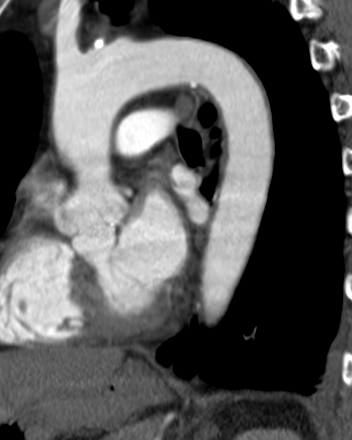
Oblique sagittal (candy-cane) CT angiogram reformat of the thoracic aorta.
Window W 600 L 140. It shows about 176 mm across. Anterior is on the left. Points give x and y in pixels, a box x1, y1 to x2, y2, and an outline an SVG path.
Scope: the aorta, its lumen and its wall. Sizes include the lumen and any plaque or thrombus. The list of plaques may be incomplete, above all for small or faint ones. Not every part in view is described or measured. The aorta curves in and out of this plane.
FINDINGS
Aorta from the ascending part to the descending thoracic part x1=46 y1=38 x2=270 y2=337: borderline in width in the ascending part, below aneurysm size; no dissection or stenosis, up to about 36 mm wide on this picture. Non-calcified wall material: (x=52, y=137); (x=253, y=72); (x=260, y=83). Calcified plaque: (x=99, y=43).
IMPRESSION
Borderline calibre of the ascending aorta. Atherosclerosis, with calcified plaque and non-calcified plaque or thrombus.